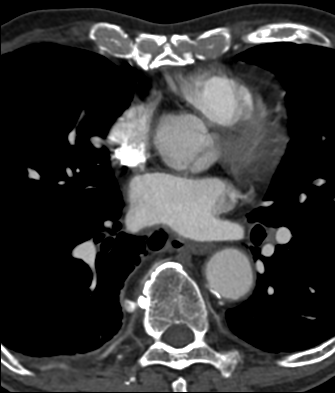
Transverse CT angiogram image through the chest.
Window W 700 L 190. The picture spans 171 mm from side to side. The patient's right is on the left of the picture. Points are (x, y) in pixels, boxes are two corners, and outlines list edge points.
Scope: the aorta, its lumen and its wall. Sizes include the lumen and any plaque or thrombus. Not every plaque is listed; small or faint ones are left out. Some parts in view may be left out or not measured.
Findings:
Descending aorta (204, 248)-(254, 302): not aneurysmal, dissected or narrowed, about 27 mm across. Wall calcification: (218, 295), along the right posterior wall.
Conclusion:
No aneurysm, dissection or stenosis here. Atherosclerosis, with aortic wall calcification.